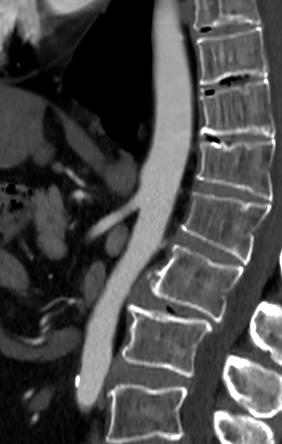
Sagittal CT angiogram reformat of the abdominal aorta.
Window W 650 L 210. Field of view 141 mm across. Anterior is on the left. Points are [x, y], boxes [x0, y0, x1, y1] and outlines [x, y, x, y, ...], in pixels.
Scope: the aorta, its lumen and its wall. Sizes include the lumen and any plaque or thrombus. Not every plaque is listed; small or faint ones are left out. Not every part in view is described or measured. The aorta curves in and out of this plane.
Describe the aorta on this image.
Aorta from the descending thoracic part to the abdominal part outline [165, 7, 173, 8, 181, 38, 189, 85, 189, 143, 161, 238, 135, 273, 118, 305, 110, 338, 108, 367, 98, 393, 93, 402, 82, 404, 74, 376, 84, 356, 89, 325, 128, 251, 141, 214, 139, 190, 143, 184, 143, 170, 155, 143, 158, 112, 156, 20]: not aneurysmal, dissected or narrowed, greatest width here about 18 mm. Calcified plaque: [77, 380].